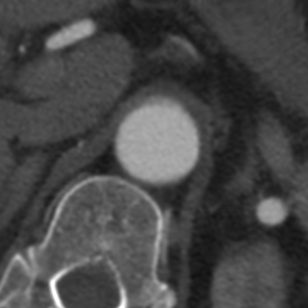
Transverse CT angiogram image through the aorta.
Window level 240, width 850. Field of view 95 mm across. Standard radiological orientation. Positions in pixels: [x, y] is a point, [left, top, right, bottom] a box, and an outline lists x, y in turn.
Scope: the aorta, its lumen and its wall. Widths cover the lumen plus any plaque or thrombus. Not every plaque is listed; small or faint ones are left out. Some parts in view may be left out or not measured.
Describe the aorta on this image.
[{"segment": "aorta", "location": "[117, 103, 196, 180]", "finding": "not aneurysmal, dissected or narrowed", "size": "measuring 25 by 24 mm"}]